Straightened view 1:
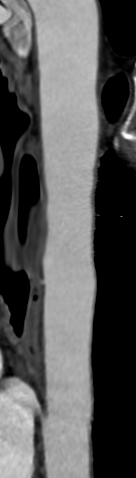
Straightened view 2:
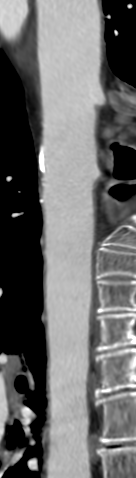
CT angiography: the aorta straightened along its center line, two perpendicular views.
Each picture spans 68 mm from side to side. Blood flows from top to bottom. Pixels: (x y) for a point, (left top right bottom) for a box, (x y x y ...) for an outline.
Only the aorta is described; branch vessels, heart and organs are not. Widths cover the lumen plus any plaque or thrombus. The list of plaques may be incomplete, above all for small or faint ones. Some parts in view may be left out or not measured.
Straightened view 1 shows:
Aorta from the ascending part to the descending thoracic part (28 0 97 477): not aneurysmal, dissected or narrowed, greatest width here about 30 mm.
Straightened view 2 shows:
Aorta from the ascending part to the descending thoracic part (37 0 103 477): no aneurysm, dissection or stenosis, up to about 30 mm wide on this picture. Calcified plaque: (41 165).
IMPRESSION
No aneurysm, dissection or stenosis here. Atherosclerosis, with calcified plaque.